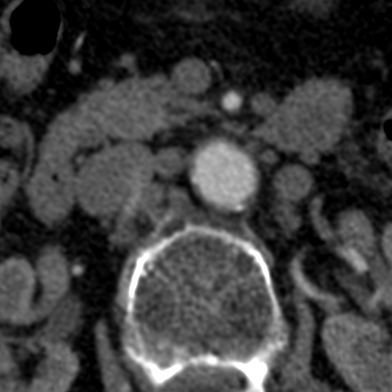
Transverse CT angiography image through the abdomen.
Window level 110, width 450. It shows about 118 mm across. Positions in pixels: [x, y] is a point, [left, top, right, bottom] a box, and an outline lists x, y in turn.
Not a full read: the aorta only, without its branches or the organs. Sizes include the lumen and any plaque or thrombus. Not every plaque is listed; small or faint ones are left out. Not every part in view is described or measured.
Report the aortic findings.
[{"segment": "abdominal aorta", "location": "[194, 143, 253, 205]", "finding": "not aneurysmal, dissected or narrowed", "size": "measuring 20 by 17 mm"}]